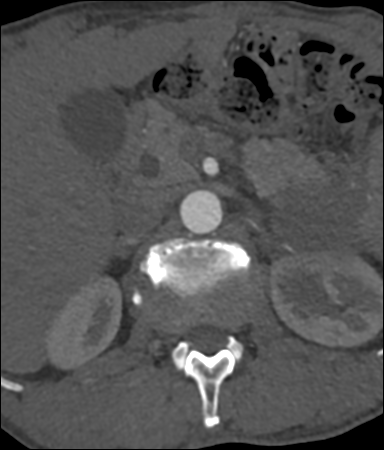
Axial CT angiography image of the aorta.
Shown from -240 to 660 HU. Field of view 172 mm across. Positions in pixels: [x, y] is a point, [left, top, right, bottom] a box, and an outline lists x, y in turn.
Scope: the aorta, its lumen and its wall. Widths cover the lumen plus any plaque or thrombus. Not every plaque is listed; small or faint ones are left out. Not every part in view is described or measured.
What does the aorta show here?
[{"segment": "aorta", "location": "outline [196, 191, 214, 194, 221, 210, 219, 223, 212, 230, 203, 233, 192, 231, 182, 220, 182, 202]", "finding": "single lumen, without aneurysm or stenosis", "size": "about 19 mm across"}]